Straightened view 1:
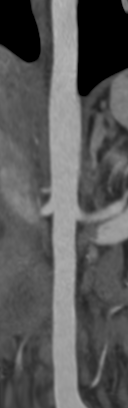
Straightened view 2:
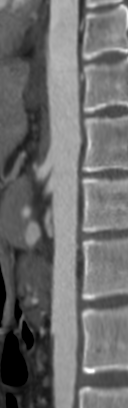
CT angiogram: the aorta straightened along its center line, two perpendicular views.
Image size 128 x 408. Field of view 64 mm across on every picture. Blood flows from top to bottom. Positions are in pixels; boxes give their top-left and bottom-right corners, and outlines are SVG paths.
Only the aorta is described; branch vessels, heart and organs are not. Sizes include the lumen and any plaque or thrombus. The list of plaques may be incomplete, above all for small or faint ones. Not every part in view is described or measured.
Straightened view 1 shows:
[{"segment": "aorta from the diaphragm to the abdominal part", "location": "x1=47 y1=0 x2=85 y2=407", "finding": "unremarkable", "size": "up to about 15 mm wide on this picture"}]
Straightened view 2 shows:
[{"segment": "aorta from the diaphragm to the abdominal part", "location": "x1=41 y1=0 x2=80 y2=407", "finding": "normal", "size": "up to about 16 mm wide on this picture"}]
Conclusion:
Normal aorta here.